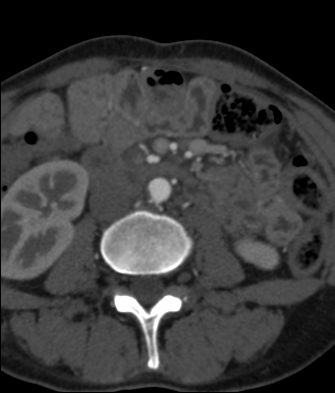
Axial CT angiogram image of the abdomen.
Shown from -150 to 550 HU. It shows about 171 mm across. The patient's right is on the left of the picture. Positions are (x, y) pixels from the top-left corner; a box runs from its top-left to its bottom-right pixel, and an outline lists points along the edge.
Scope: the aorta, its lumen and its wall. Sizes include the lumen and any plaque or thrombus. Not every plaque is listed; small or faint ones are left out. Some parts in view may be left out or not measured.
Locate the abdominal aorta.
(149, 178)-(169, 201).
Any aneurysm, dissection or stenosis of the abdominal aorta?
Normal.
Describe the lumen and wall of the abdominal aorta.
Contrast-filled lumen: near 320 HU.
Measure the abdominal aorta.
13 x 11 mm.